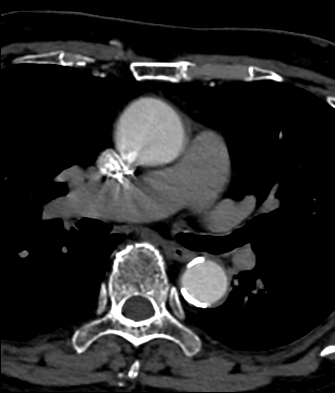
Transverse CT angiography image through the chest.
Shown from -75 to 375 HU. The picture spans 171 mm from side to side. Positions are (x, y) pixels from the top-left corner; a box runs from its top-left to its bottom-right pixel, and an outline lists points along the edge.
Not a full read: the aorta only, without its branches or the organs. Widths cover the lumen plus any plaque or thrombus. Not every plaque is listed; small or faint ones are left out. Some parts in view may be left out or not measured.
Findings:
Ascending aorta (115, 98)-(185, 165): borderline in width, below aneurysm size; no dissection or stenosis, measuring 36 by 34 mm. Contrast-filled lumen: about 220 HU.
Descending thoracic aorta (179, 258)-(230, 308): single lumen, without aneurysm or stenosis, measuring 27 by 26 mm. Contrast-filled lumen: (206, 282). Wall calcification: (186, 296), on the right posterior side; (197, 260), on the right anterior side.
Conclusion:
Borderline calibre of the ascending aorta. Atherosclerosis, with aortic wall calcification.